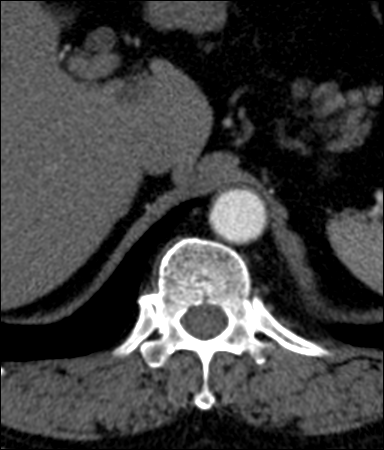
Axial CT angiography image of the aorta.
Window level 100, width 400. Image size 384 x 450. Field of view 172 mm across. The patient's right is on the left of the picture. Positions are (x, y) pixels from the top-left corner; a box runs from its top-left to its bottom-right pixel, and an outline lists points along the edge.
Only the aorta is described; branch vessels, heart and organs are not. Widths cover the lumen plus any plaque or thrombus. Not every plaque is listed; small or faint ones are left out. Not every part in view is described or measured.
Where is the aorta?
(210, 191)-(264, 240).
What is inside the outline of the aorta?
Patent lumen: about 220 HU.
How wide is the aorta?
Diameter about 23 mm.
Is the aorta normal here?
No aneurysm, dissection or stenosis.